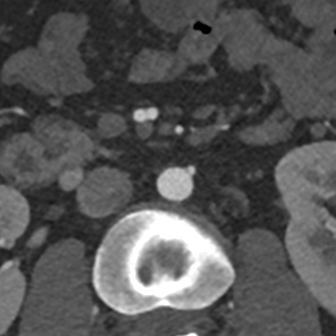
Axial CT angiogram image of the abdomen.
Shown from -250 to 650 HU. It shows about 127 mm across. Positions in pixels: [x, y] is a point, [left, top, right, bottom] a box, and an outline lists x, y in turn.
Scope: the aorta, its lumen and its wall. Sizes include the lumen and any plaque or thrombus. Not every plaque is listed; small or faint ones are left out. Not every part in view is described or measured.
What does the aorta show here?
Abdominal aorta outline [166, 169, 186, 169, 190, 173, 188, 195, 168, 198, 159, 191, 159, 176]: normal, 13 x 11 mm.